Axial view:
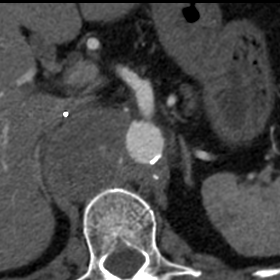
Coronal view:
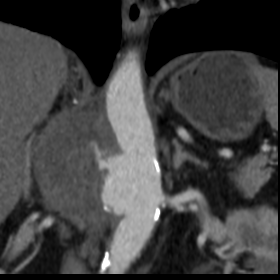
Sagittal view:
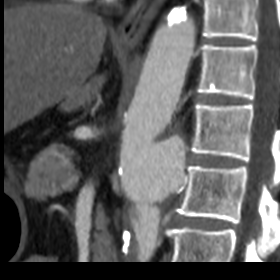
Enlarged CT angiography views of one spot on the aorta in three planes.
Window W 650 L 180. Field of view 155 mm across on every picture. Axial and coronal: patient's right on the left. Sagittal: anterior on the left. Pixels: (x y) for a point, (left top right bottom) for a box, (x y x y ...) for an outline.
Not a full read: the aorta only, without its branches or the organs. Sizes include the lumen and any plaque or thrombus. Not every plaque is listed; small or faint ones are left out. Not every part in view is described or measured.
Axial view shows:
Aorta outline (90 108 115 109 131 114 142 122 157 128 163 140 161 156 166 164 165 174 158 181 135 180 127 183 110 183 97 191 89 193 68 192 57 185 46 170 46 146 54 133 67 120): aneurysmal dilatation, 68 x 46 mm. Contrast-filled lumen: outline (136 122 147 123 157 128 163 140 160 153 147 158 148 163 136 160 135 157 131 156 132 152 126 147 126 135 129 130 136 130), on the left side, near 290 HU. Non-calcified wall material: (83 153). Calcified plaque: (153 161), along the left wall.
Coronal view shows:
Descending aorta outline (130 54 135 54 134 57 141 71 139 82 111 82 109 79 114 78 112 75 114 70 118 68 118 65 124 63): no aneurysm, dissection or stenosis, cut off-center by this plane.
Aorta from the diaphragm to the abdominal part outline (110 83 140 83 165 181 160 183 161 218 153 223 141 258 133 258 125 273 98 273 117 228 75 227 53 213 52 204 39 195 42 190 35 188 31 170 38 149 34 138 59 114 53 111 107 110 99 104): aneurysmal, up to about 65 mm wide on this picture. Contrast-filled lumen: (132 187). Non-calcified wall material: (68 168); (104 102). Calcified plaque: (106 262); (156 164); (157 212).
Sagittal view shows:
Descending aorta outline (174 7 184 7 192 24 194 36 191 58 186 66 188 68 184 73 143 71 154 38 158 30 166 25 168 13): not aneurysmal, dissected or narrowed, greatest width here about 22 mm. Calcified plaque: (181 14).
Aorta from the diaphragm to the abdominal part outline (143 72 184 74 170 116 183 117 180 136 190 149 184 151 189 163 184 164 185 186 172 194 177 201 166 205 178 215 159 216 153 257 124 261 120 221 132 201 119 173 123 128 115 117 128 112 135 96 128 88 139 84): aneurysmal, only partly in this plane. Contrast-filled lumen: (151 170). Non-calcified wall material: (130 217); (169 131). Calcified plaque: (120 171); (126 236); (181 189).
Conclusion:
Aneurysm of the aorta. Calcified and non-calcified wall material.